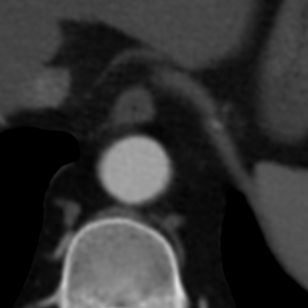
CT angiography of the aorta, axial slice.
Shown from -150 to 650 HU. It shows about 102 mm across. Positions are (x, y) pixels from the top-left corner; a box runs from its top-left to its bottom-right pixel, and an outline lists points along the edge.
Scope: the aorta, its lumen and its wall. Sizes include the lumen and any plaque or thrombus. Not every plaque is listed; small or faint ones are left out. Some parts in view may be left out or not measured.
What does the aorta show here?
Aorta outline (128, 138) (152, 140) (167, 159) (167, 179) (163, 185) (148, 198) (136, 202) (119, 198) (103, 182) (105, 155): no aneurysm, dissection or stenosis, 22 x 21 mm.